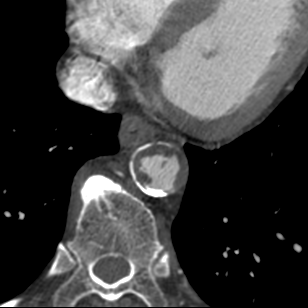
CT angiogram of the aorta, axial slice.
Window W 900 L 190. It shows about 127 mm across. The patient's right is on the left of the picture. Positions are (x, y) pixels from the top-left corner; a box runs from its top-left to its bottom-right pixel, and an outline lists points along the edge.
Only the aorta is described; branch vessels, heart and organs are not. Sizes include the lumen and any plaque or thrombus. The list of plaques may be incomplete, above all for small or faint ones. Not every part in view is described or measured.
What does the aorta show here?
Aorta (131, 141)-(186, 195): non-enhancing thickening of the wall that narrows the lumen, about 24 mm across. Patent lumen: outline (154, 156) (175, 159) (178, 168) (172, 180) (172, 189) (153, 186) (153, 178) (142, 168) (142, 159) (151, 159), 35% of the cross-section. Wall thickening: outline (169, 142) (175, 143) (185, 156) (185, 184) (180, 188) (173, 185) (178, 163) (174, 157) (161, 155) (141, 159) (140, 169) (152, 178) (150, 184) (144, 184) (134, 168) (137, 155) (153, 143), on the left anterior side, about 0 HU. Wall calcification: (133, 174), on the right side; (141, 148), on the right anterior side; (151, 192), along the posterior wall.